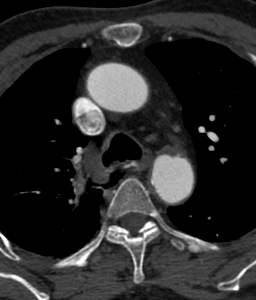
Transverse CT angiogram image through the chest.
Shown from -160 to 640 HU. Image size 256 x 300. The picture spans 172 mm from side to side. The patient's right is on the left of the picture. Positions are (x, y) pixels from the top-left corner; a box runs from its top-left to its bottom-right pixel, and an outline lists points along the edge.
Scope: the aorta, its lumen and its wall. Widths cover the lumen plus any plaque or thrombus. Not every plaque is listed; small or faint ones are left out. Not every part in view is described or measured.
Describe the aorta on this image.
Ascending aorta (86, 63)-(148, 112): not aneurysmal, dissected or narrowed, about 33 mm wide, cut at a slant. Contrast-filled lumen: about 410 HU.
Descending aorta (148, 148)-(193, 204): mildly dilated, short axis about 31 mm (oblique cut). Non-calcified wall material: outline (149, 182) (154, 188) (154, 192) (165, 203) (164, 204) (156, 201) (150, 196) (148, 192), along the right posterior wall; outline (170, 148) (176, 148) (187, 155) (183, 157) (179, 153) (170, 155) (164, 152), on the anterior side.